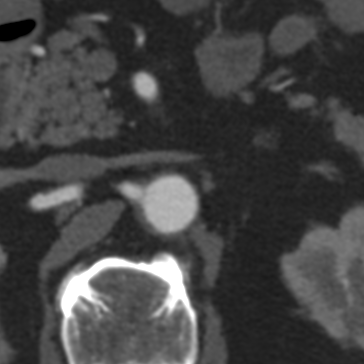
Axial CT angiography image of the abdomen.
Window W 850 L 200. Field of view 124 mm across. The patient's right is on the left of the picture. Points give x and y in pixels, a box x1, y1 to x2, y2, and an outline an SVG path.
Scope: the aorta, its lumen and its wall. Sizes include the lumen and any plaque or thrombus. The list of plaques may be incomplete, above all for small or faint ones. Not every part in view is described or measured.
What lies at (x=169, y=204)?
Patent lumen of the abdominal aorta.
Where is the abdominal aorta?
x1=138 y1=175 x2=196 y2=233.
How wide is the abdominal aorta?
About 20 mm across.
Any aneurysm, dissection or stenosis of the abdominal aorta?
Not aneurysmal, dissected or narrowed.
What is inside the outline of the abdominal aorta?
Patent lumen: near 360 HU.